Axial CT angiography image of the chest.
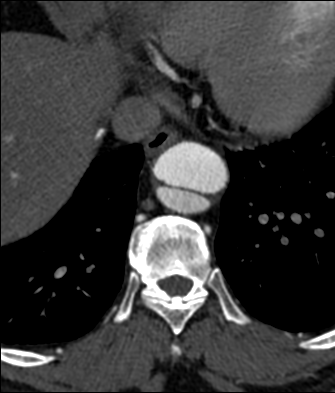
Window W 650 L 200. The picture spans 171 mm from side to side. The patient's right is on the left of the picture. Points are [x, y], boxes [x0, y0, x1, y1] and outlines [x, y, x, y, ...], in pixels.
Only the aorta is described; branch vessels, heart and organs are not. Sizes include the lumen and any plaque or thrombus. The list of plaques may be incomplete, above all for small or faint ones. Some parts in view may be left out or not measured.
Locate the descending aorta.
[153, 141, 227, 213].
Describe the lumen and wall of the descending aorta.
True lumen: [181, 200], on the posterior side, about 290 HU. False lumen: outline [189, 141, 204, 145, 210, 149, 211, 156, 216, 153, 224, 162, 227, 181, 222, 189, 215, 193, 197, 192, 153, 174, 154, 162, 161, 153, 168, 148], on the anterior side, near 370 HU.
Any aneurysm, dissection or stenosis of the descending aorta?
Dissected, with a true and a false lumen.
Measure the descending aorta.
38 x 36 mm.